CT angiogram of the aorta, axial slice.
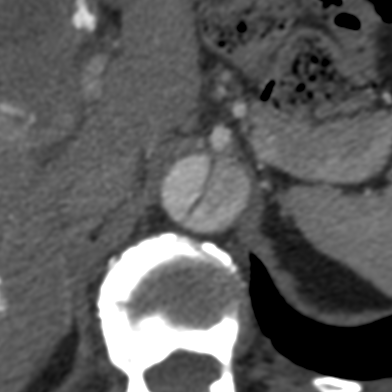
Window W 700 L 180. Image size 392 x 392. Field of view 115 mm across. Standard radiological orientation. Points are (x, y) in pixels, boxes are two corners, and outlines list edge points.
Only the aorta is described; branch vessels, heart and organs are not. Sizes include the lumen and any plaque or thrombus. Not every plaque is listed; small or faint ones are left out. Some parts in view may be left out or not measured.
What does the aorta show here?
[{"segment": "aorta", "location": "outline (213, 151) (230, 153) (239, 162) (246, 178) (244, 206) (216, 229) (186, 227) (163, 204) (163, 180) (184, 157)", "finding": "dissection", "size": "25 x 23 mm", "true lumen": "(184, 184), along the right wall", "false lumen": "outline (227, 155) (239, 163) (246, 179) (244, 206) (216, 229) (186, 227) (186, 219) (220, 176), along the left posterior wall, near 190 HU"}]